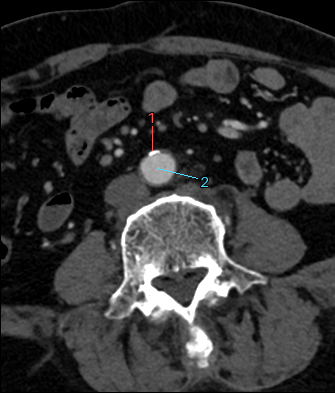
CT angiography of the abdomen, axial slice.
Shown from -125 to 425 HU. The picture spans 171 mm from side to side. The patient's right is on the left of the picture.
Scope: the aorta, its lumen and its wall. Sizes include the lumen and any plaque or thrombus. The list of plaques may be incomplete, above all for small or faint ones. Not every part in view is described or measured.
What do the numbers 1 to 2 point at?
1. Calcified plaque in the abdominal aorta.
2. Lumen of the abdominal aorta.
No aneurysm, dissection or stenosis here. Atherosclerosis, with calcified and non-calcified wall material.